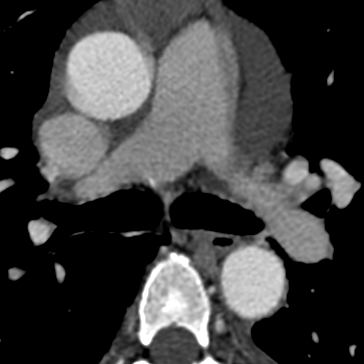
Transverse CT angiography image through the chest.
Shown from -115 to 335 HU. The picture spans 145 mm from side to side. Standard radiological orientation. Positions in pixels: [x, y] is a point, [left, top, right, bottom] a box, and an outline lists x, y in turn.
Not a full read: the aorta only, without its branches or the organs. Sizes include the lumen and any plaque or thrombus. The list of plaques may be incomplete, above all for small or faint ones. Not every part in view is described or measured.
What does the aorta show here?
Ascending aorta [67, 33, 151, 118]: no aneurysm, dissection or stenosis, about 34 mm across.
Descending aorta [222, 247, 287, 315]: single lumen, without aneurysm or stenosis, measuring 28 by 26 mm. Contrast-filled lumen: near 240 HU.